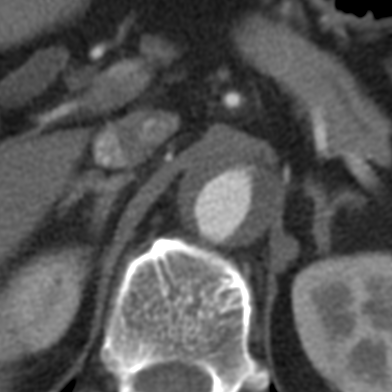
Transverse CT angiography image through the aorta.
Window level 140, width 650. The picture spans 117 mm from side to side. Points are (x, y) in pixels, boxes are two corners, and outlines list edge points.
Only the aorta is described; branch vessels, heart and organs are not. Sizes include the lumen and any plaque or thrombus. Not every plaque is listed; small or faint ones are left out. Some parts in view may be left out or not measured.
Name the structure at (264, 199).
Wall thickening in the aorta.
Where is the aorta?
(175, 153)-(280, 241).
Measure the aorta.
Measuring 31 by 26 mm.
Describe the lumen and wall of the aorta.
Contrast-filled lumen: outline (227, 171) (243, 171) (248, 178) (248, 207) (232, 232) (223, 239) (214, 239) (200, 229) (195, 205) (202, 189), taking 40% of the vessel's area, about 280 HU. Wall thickening: (264, 199), around most of the circumference, about 50 HU.
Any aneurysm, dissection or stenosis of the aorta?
Non-enhancing wall thickening beside a narrowed lumen.